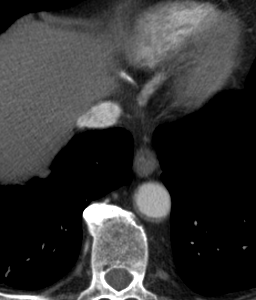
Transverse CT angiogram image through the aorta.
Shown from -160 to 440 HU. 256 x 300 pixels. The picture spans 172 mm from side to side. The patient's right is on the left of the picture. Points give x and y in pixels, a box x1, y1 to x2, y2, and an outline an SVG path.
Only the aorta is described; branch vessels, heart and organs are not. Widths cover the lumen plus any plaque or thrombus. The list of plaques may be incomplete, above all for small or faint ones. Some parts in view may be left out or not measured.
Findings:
Aorta outline M148 184L161 187L168 196V208L166 212L160 216L147 215L140 210L137 204L135 194L142 186Z: single lumen, without aneurysm or stenosis, measuring 24 by 21 mm.
Summary:
No aneurysm, dissection or stenosis here.